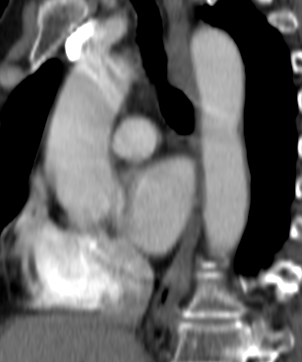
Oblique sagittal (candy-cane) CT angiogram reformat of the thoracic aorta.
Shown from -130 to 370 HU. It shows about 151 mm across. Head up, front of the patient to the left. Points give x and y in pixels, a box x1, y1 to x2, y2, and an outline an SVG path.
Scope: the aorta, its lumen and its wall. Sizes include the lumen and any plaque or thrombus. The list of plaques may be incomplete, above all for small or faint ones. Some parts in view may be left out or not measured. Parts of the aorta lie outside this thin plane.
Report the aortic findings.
Ascending aorta: outline M98 24L111 39L108 52L138 55L112 57L121 59L128 69L127 87L112 116L107 138L106 155L114 182L109 188H57L54 172L47 168L50 127L79 50Z
- finding: single lumen, without aneurysm or stenosis
- size: up to about 30 mm wide on this picture
- non-calcified wall material: (x=116, y=54)
Aorta from the arch to the descending thoracic part: x1=190 y1=24 x2=250 y2=262
- finding: single lumen, without aneurysm or stenosis
- size: greatest width here about 23 mm
- non-calcified wall material: outline M205 232L211 238L213 246L227 249L235 244L237 247L235 255L219 262L212 259L208 255L209 242L204 237Z; outline M237 129L242 130L244 150L241 149L237 137Z; (x=246, y=173)